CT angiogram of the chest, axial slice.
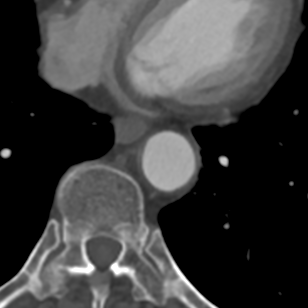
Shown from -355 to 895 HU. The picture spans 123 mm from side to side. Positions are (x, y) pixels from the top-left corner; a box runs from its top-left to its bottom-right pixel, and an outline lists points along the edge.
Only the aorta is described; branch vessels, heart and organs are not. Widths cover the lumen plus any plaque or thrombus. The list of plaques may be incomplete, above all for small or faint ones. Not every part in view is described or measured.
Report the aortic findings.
Descending thoracic aorta (143, 133)-(193, 189): not aneurysmal, dissected or narrowed, diameter about 22 mm.